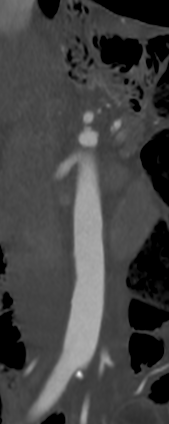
CT angiogram of the abdomen, coronal view.
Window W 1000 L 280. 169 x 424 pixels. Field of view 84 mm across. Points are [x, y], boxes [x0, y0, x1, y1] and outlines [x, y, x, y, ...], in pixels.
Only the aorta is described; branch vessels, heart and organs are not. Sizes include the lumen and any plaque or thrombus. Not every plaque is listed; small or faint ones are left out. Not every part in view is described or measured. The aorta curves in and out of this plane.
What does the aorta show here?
Abdominal aorta outline [85, 161, 90, 161, 92, 164, 100, 209, 103, 302, 99, 330, 89, 361, 73, 372, 81, 377, 81, 381, 48, 383, 65, 350, 73, 294, 77, 283, 74, 212, 82, 164]: no aneurysm, dissection or stenosis, greatest width here about 15 mm.